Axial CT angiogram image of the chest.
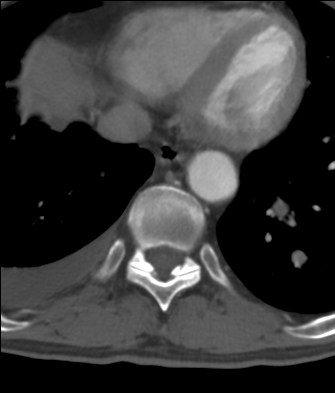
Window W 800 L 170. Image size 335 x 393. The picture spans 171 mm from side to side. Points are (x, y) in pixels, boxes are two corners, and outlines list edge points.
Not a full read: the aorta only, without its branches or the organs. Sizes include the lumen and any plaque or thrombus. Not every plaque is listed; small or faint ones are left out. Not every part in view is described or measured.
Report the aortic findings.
Descending aorta: outline (205, 153) (219, 153) (231, 165) (235, 186) (223, 197) (208, 199) (193, 188) (190, 180) (191, 167) (197, 158)
- finding: not aneurysmal, dissected or narrowed
- size: diameter about 24 mm
- contrast-filled lumen: near 320 HU